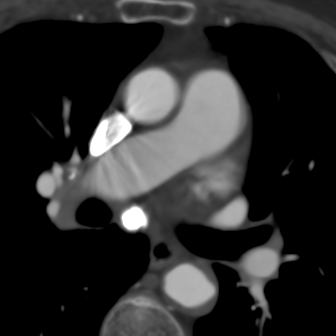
Transverse CT angiogram image through the chest.
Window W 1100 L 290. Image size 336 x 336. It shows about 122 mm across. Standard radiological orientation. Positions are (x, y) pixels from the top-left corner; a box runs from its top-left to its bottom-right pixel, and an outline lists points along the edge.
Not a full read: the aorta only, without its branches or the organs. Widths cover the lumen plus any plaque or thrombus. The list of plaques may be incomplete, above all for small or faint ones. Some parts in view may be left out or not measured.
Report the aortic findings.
[{"segment": "ascending aorta", "location": "outline (150, 67) (159, 67) (169, 73) (178, 86) (178, 101) (163, 118) (155, 122) (137, 122) (126, 112) (126, 88) (137, 73)", "finding": "single lumen, without aneurysm or stenosis", "size": "measuring 22 by 19 mm"},
{"segment": "descending aorta", "location": "outline (180, 260) (199, 262) (211, 270) (217, 282) (217, 295) (207, 313) (189, 315) (166, 300) (162, 292) (162, 272)", "finding": "single lumen, without aneurysm or stenosis", "size": "22 x 19 mm", "patent lumen": "outline (184, 263) (198, 268) (215, 287) (215, 294) (196, 307) (176, 302) (164, 290) (164, 276), about 500 HU", "non-calcified plaque or thrombus": "outline (212, 298) (215, 303) (207, 313) (189, 315) (179, 309) (181, 305) (186, 309) (196, 308), on the left posterior side; (206, 270), on the left anterior side"}]